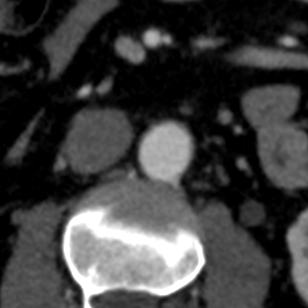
CT angiogram of the abdomen, axial slice.
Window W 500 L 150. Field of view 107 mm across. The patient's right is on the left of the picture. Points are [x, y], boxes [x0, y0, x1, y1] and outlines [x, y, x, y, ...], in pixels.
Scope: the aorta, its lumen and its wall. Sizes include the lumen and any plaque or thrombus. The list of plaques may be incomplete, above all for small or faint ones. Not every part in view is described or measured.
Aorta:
Abdominal aorta [141, 126, 188, 179]: unremarkable, measuring 19 by 16 mm.
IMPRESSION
Normal aorta here.